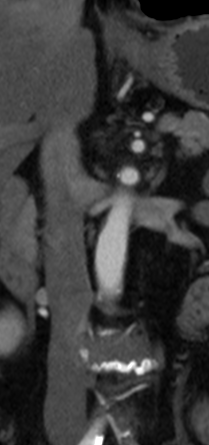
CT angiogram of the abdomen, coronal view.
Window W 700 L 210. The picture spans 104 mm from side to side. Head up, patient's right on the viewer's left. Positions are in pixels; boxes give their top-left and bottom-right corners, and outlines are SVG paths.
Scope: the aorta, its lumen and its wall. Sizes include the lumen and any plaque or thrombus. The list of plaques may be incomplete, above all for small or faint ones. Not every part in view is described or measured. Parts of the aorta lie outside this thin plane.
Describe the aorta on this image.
Abdominal aorta: outline M117 202H127L124 233L126 237L116 291H106L100 281L97 268V250L100 237Z
- finding: no aneurysm, dissection or stenosis
- size: up to about 14 mm wide on this picture